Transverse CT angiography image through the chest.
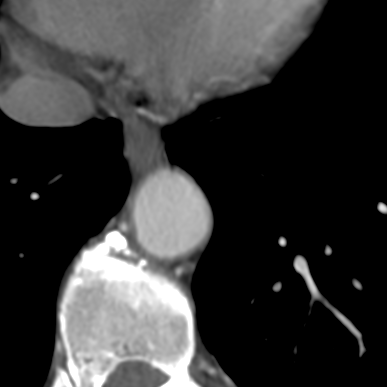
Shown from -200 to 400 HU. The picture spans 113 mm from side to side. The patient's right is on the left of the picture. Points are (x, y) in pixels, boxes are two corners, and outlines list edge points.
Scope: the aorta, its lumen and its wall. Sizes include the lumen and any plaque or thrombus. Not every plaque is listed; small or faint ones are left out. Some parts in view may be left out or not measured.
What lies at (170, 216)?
Lumen of the descending aorta.
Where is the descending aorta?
(136, 178)-(204, 255).
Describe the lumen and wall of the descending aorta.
Lumen: near 220 HU.
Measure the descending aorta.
Measuring 23 by 20 mm.
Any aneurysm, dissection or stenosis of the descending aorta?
Not aneurysmal, dissected or narrowed.